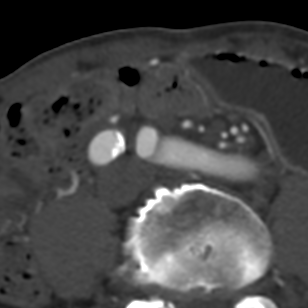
Transverse CT angiogram image through the lower abdomen.
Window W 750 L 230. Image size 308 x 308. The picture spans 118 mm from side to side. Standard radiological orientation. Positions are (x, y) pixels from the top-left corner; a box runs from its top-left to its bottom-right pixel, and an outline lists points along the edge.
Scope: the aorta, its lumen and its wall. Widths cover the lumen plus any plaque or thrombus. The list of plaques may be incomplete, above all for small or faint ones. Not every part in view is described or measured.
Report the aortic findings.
Right iliac artery (90, 131)-(124, 162): single lumen, without aneurysm or stenosis, about 10 mm wide, cut at a slant. Contrast-filled lumen: (100, 149). Calcified plaque: (121, 142), on the left side.
Left iliac artery (137, 129)-(154, 155): single lumen, without aneurysm or stenosis, about 7 mm wide, cut at a slant. Contrast-filled lumen: near 370 HU.